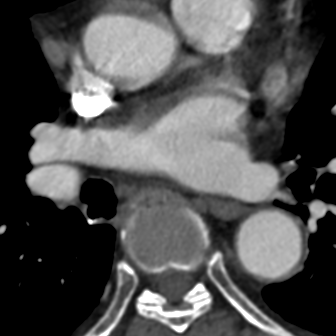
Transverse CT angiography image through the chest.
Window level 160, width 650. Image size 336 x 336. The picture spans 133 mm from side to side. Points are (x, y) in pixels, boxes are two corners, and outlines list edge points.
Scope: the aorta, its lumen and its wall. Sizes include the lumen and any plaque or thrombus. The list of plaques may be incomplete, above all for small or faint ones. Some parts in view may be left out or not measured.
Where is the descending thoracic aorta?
Outline (262, 205) (280, 205) (292, 210) (304, 222) (309, 234) (309, 251) (304, 262) (291, 275) (280, 280) (262, 280) (250, 275) (238, 263) (233, 251) (233, 234) (238, 222) (250, 210).
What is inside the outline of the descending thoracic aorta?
Contrast-filled lumen: (269, 244). Non-calcified wall material: (304, 242), along the left anterior wall.
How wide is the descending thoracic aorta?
30 x 30 mm.
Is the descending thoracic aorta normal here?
No aneurysm, dissection or stenosis.